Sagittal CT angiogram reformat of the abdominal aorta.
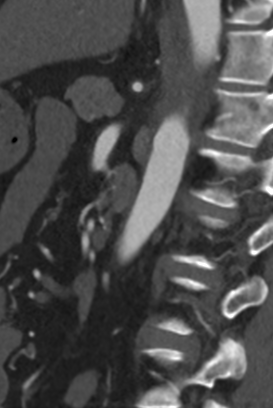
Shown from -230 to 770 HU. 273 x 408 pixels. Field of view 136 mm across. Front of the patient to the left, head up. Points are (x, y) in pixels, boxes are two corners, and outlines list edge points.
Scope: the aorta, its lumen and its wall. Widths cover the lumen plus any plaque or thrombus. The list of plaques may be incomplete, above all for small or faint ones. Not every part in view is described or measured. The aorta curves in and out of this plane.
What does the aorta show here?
Aorta from the descending thoracic part to the diaphragm outline (171, 0) (219, 0) (223, 29) (216, 54) (219, 57) (214, 62) (217, 65) (216, 68) (176, 71) (177, 65) (174, 58) (179, 55) (176, 53) (180, 49) (176, 41) (178, 39) (177, 19) (171, 6): non-enhancing thickening of the wall, cut off-center by this plane. Lumen: outline (183, 0) (219, 0) (220, 31) (216, 43) (217, 53) (208, 62) (199, 62) (194, 57). Wall thickening: outline (171, 0) (182, 0) (183, 2) (194, 59) (199, 63) (208, 63) (213, 58) (215, 68) (176, 71) (177, 65) (174, 58) (179, 55) (177, 52) (180, 49) (176, 32) (177, 19) (171, 6), near 60 HU.
Aorta from the diaphragm to the abdominal part outline (210, 69) (215, 69) (208, 85) (215, 90) (208, 92) (211, 99) (196, 129) (186, 130) (190, 139) (170, 205) (138, 249) (123, 257) (125, 225) (161, 126) (159, 113) (164, 107) (159, 104) (171, 97) (168, 90) (175, 76) (170, 74): no aneurysm, dissection or stenosis, only partly in this plane. Lumen: outline (174, 114) (183, 117) (190, 139) (178, 185) (169, 207) (147, 238) (129, 257) (123, 257) (120, 250) (125, 225) (144, 179) (153, 149) (153, 139) (163, 121), about 440 HU. Non-calcified plaque or thrombus: outline (210, 69) (214, 70) (212, 82) (208, 85) (211, 87) (208, 92) (211, 99) (208, 101) (202, 118) (196, 124) (196, 128) (188, 129) (184, 116) (177, 113) (160, 121) (159, 113) (164, 108) (161, 102) (171, 97) (168, 90) (174, 84) (173, 73) (209, 71), near 60 HU.